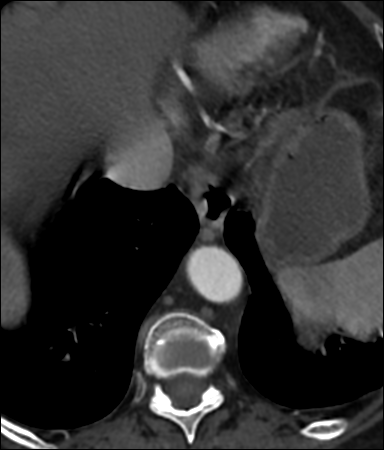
Axial CT angiography image of the aorta.
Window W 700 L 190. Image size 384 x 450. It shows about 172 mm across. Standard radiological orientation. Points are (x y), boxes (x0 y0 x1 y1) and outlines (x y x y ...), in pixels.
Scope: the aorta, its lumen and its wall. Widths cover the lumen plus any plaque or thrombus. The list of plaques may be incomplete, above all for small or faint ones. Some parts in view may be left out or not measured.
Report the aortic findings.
Aorta (189 248 240 300): single lumen, without aneurysm or stenosis, about 21 mm wide, cut at a slant. Lumen: about 340 HU.